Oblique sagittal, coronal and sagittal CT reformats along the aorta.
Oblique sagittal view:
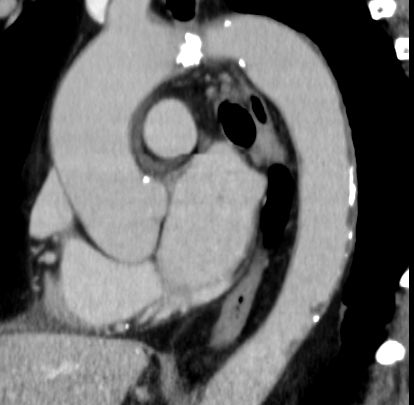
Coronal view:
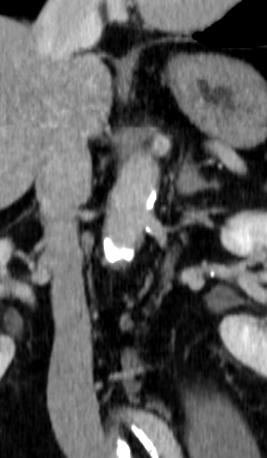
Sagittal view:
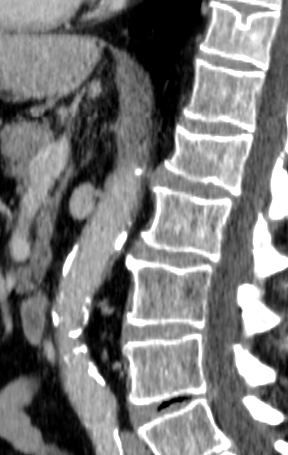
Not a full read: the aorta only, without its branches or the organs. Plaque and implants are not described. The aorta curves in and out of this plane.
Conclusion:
Venous phase. Attenuation in the aorta is near 140 HU. No aneurysm or dissection.